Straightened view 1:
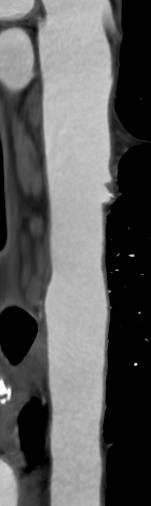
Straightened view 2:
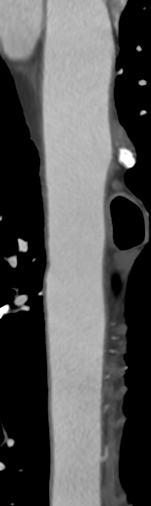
Straightened (curved planar) CT angiography reformats of the aorta in two planes at right angles.
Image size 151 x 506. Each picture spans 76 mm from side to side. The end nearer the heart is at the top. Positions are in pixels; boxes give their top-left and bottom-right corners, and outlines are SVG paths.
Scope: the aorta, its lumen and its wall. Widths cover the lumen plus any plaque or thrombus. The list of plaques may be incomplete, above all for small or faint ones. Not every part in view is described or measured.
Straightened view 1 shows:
Aorta from the ascending part to the descending thoracic part outline M44 0H107L110 11L102 25L111 84L106 104L110 180L104 185L109 199L100 207L106 320L97 437L98 505H52L53 399L45 303L52 279V205L39 46V28L47 17Z: not aneurysmal, dissected or narrowed, greatest width here about 34 mm.
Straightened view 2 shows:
Aorta from the ascending part to the descending thoracic part outline M48 0H102L113 45L107 88L111 152L102 196L104 235L100 281L104 327L98 409V505H53L55 446L46 295L51 263L50 212L43 119Z: no aneurysm, dissection or stenosis, up to about 34 mm wide on this picture.
Summary:
No aneurysm, dissection or stenosis here.